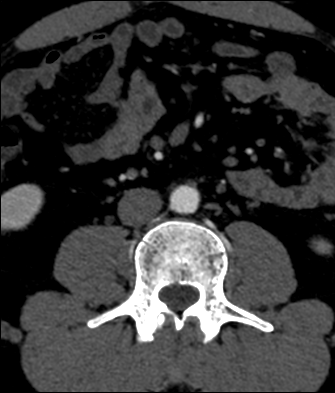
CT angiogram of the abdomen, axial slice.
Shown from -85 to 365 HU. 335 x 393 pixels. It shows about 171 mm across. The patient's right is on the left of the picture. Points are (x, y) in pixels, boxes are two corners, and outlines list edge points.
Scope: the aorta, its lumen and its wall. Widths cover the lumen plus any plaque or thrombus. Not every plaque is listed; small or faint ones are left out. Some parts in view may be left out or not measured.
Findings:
Abdominal aorta outline (181, 186) (190, 187) (197, 193) (197, 203) (193, 210) (178, 211) (172, 206) (172, 195): unremarkable, 14 x 13 mm. Patent lumen: about 230 HU.
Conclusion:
Normal aorta here.